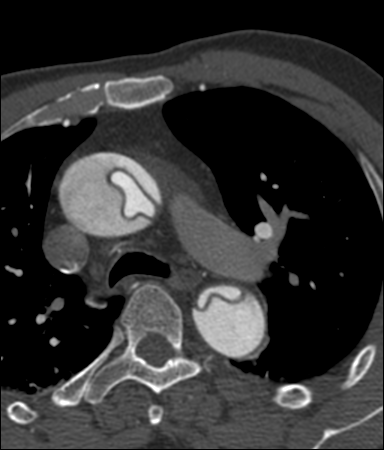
Axial CT angiogram image of the chest.
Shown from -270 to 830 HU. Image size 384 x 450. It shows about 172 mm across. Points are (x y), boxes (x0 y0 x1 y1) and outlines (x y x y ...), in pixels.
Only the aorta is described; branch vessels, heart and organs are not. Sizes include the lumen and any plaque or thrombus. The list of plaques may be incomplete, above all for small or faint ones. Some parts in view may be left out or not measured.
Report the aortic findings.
Ascending aorta (59 152 161 236): dissection, short axis about 38 mm (oblique cut). True lumen: (135 198), on the left side, about 640 HU. False lumen: (89 201), around most of the circumference, about 400 HU.
Descending aorta (192 285 264 357): dissection, measuring 36 by 30 mm. True lumen: outline (213 285 239 287 242 290 241 302 227 302 219 296 209 296 205 308 197 308 200 292), on the anterior side. False lumen: outline (245 293 251 293 263 311 264 337 250 357 225 356 203 340 195 326 192 311 207 309 211 297 219 297 227 303 242 303), about 550 HU.
The ascending aorta is involved: Stanford type A.